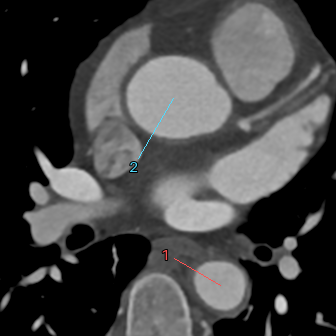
CT angiography of the chest, axial slice.
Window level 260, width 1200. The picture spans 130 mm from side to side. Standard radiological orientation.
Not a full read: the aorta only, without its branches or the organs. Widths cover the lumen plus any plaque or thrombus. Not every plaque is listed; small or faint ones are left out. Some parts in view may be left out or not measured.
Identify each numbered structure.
1. Patent lumen of the descending aorta.
2. Patent lumen of the proximal ascending aorta.
No aneurysm, dissection or stenosis here.